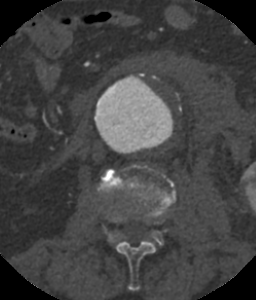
Transverse CT angiogram image through the abdomen.
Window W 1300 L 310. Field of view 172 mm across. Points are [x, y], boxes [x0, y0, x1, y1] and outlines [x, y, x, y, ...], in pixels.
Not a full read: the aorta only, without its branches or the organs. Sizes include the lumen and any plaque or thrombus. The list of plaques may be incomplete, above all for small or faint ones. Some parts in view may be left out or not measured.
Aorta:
Abdominal aorta [95, 74, 185, 153]: aneurysm, measuring 61 by 53 mm. Lumen: outline [126, 77, 143, 81, 161, 98, 170, 111, 172, 130, 170, 136, 156, 146, 149, 148, 145, 147, 131, 152, 119, 152, 114, 150, 101, 136, 95, 121, 95, 111, 96, 105, 99, 106, 102, 102, 102, 95, 104, 92, 110, 86, 116, 85]. Non-calcified wall material: outline [142, 78, 150, 79, 154, 82, 161, 79, 172, 85, 182, 98, 185, 117, 181, 130, 172, 141, 156, 150, 137, 153, 136, 152, 141, 149, 149, 149, 161, 144, 171, 136, 173, 130, 173, 119, 170, 109, 162, 98, 156, 94, 141, 79], on the left side, about 50 HU. Wall calcification: [99, 103], on the right side.
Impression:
Aneurysm of the abdominal aorta. Calcified and non-calcified wall material.